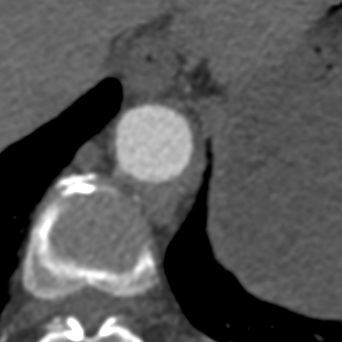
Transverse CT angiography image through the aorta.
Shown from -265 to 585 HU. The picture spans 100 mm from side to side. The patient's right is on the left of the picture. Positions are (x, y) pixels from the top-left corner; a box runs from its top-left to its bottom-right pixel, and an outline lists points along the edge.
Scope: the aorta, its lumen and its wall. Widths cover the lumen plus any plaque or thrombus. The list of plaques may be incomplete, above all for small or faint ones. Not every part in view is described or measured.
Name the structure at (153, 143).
Patent lumen of the aorta.
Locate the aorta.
Outline (138, 106) (170, 108) (199, 137) (203, 162) (187, 188) (157, 195) (140, 188) (119, 167) (117, 125).
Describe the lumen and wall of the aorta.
Patent lumen: (153, 143). Non-calcified plaque or thrombus: outline (192, 130) (203, 148) (203, 162) (194, 181) (170, 195) (140, 188) (140, 182) (159, 184) (172, 178) (181, 181) (181, 171) (193, 166) (189, 161), on the left posterior side.
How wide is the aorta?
Measuring 28 by 23 mm.
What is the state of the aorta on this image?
No aneurysm, dissection or stenosis.